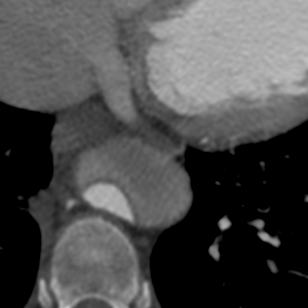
Axial CT angiogram image of the chest.
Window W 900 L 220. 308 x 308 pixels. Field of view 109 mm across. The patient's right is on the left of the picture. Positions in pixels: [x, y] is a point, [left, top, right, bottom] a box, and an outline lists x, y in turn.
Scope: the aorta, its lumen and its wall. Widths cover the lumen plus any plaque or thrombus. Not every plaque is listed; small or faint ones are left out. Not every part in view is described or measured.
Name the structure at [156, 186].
Non-calcified wall material in the descending thoracic aorta.
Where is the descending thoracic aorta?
[75, 139, 188, 224].
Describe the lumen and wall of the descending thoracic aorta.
True lumen: outline [97, 182, 120, 187, 133, 211, 131, 221, 91, 206, 85, 200, 83, 190], along the right posterior wall. Non-calcified wall material: [156, 186].
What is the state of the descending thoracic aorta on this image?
Dissection.
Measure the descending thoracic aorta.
About 28 mm wide, cut at a slant.